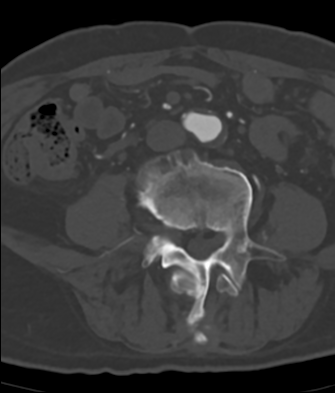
Axial CT angiography image of the abdomen.
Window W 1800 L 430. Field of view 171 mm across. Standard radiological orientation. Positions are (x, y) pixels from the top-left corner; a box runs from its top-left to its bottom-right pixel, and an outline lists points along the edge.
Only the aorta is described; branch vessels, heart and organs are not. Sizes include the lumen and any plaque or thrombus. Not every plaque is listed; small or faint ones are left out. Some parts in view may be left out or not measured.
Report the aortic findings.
Abdominal aorta: (179, 111)-(227, 146)
- finding: without aneurysm or stenosis
- size: at or near the bifurcation, short axis about 15 mm
- lumen: outline (192, 112) (214, 115) (220, 120) (222, 127) (214, 139) (202, 142) (183, 126) (183, 118), near 700 HU
- non-calcified wall material: (220, 139), near 30 HU